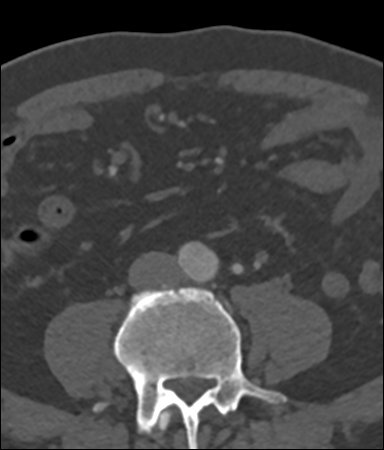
Transverse CT angiogram image through the abdomen.
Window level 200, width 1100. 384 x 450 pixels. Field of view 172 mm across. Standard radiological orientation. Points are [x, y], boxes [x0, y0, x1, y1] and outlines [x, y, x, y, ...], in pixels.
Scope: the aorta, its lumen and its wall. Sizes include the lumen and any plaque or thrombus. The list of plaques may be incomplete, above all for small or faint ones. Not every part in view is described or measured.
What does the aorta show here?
Abdominal aorta: [179, 243, 216, 281]
- finding: no aneurysm, dissection or stenosis
- size: 19 x 15 mm
- patent lumen: near 200 HU